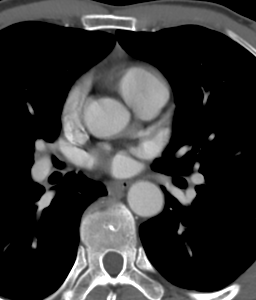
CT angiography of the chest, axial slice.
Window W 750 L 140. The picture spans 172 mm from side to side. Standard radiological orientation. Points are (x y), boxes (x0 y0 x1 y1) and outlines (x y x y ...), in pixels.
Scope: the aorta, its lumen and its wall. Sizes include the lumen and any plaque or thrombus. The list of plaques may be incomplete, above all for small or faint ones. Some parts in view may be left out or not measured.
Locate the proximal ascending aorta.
(85 100 128 135).
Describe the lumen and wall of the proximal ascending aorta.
Lumen: about 270 HU.
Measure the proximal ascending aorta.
30 x 24 mm.
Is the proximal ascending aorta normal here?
Single lumen, without aneurysm or stenosis.
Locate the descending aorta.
(128 181 162 215).
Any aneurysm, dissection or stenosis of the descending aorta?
Normal.
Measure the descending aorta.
Diameter about 24 mm.
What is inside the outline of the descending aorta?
Lumen: about 280 HU.